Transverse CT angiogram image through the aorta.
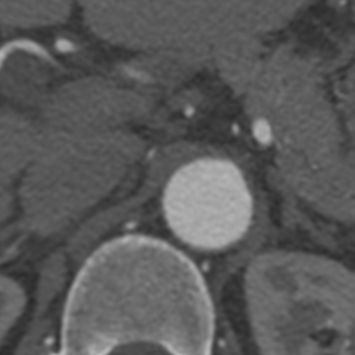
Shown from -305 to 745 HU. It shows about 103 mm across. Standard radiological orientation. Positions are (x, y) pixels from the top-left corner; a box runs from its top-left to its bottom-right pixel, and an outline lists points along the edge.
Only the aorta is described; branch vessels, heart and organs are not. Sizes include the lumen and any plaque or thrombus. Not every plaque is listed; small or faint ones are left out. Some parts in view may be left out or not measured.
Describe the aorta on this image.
Aorta (165, 162)-(249, 246): not aneurysmal, dissected or narrowed, about 25 mm across.